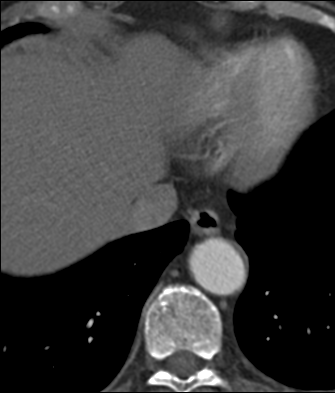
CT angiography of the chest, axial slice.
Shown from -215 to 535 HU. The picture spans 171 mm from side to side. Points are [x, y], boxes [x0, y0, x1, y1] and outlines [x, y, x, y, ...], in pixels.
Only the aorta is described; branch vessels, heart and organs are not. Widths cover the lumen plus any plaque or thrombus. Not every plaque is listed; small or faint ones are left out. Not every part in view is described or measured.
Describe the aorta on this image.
Descending thoracic aorta outline [217, 236, 232, 238, 244, 248, 247, 255, 243, 280, 230, 292, 215, 292, 204, 287, 197, 280, 191, 266, 191, 257, 195, 250]: single lumen, without aneurysm or stenosis, measuring 29 by 29 mm. Lumen: about 300 HU. Non-calcified wall material: outline [220, 236, 232, 238, 244, 248, 246, 254, 244, 256, 247, 258, 245, 265, 232, 246, 219, 239], on the left anterior side, about 50 HU.